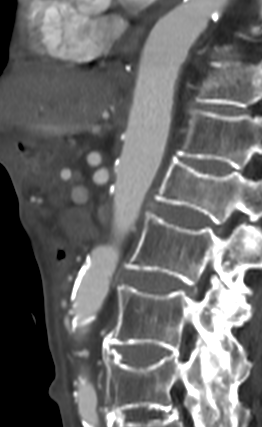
CT angiogram of the abdomen, sagittal view.
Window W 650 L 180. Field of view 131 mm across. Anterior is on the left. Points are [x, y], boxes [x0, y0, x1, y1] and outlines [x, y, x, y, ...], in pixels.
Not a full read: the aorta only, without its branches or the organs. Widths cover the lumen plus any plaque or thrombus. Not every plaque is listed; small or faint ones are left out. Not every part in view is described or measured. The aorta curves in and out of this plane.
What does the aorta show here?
Aorta from the descending thoracic part to the abdominal part outline [183, 0, 225, 0, 220, 7, 222, 16, 206, 20, 178, 65, 179, 96, 171, 97, 158, 166, 131, 226, 117, 233, 115, 159, 123, 153, 121, 135, 128, 128, 133, 106, 133, 80, 139, 75, 151, 32]: single lumen, without aneurysm or stenosis, only partly in this plane. Non-calcified wall material: outline [177, 77, 181, 78, 179, 95, 173, 96, 174, 82], near 70 HU. Wall calcification: [117, 162]; [123, 136]; [214, 17].
Abdominal aorta outline [98, 247, 115, 247, 114, 270, 108, 280, 107, 291, 100, 306, 94, 312, 95, 321, 88, 326, 81, 326, 77, 331, 72, 331, 70, 320, 74, 314, 69, 313, 69, 310, 73, 306, 71, 296, 74, 280, 88, 254]: not aneurysmal, dissected or narrowed, up to about 16 mm wide on this picture. Patent lumen: outline [98, 247, 115, 247, 115, 266, 108, 277, 107, 291, 100, 306, 94, 312, 90, 322, 80, 327, 77, 320, 81, 314, 75, 315, 73, 311, 74, 306, 78, 303, 75, 300, 76, 294, 90, 266, 91, 254]. Wall calcification: [74, 323]; [82, 271]; [92, 318].